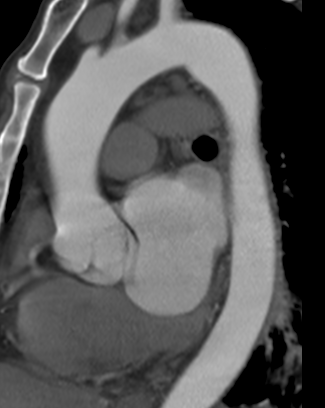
CT angiography, oblique sagittal view along the aortic arch.
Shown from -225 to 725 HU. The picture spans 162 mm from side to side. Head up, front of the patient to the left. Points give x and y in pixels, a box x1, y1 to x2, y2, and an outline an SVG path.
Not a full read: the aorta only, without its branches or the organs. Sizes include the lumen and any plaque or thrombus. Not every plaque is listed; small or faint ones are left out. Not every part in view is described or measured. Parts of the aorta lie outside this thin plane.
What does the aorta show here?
Aorta from the ascending part to the diaphragm: x1=45 y1=13 x2=275 y2=407
- finding: no aneurysm, dissection or stenosis
- size: up to about 31 mm wide on this picture